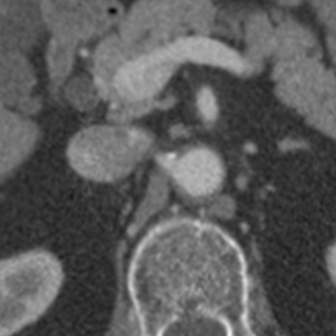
Axial CT angiography image of the aorta.
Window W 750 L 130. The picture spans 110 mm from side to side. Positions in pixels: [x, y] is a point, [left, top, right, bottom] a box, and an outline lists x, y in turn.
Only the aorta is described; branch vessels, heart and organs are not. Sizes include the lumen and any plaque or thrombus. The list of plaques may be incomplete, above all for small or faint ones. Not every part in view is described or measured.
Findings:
Aorta [176, 150, 220, 194]: single lumen, without aneurysm or stenosis, diameter about 15 mm.
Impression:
No aneurysm, dissection or stenosis here.